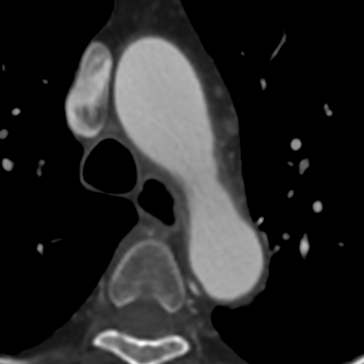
Axial CT angiogram image of the upper chest.
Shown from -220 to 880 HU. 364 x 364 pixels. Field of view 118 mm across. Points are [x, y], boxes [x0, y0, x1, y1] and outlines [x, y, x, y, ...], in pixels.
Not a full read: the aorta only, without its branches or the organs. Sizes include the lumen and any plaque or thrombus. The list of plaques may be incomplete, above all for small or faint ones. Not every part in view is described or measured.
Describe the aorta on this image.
Aortic arch: outline [141, 37, 169, 41, 196, 72, 215, 139, 217, 178, 258, 238, 262, 250, 260, 276, 256, 284, 237, 299, 215, 299, 197, 280, 189, 263, 187, 195, 165, 168, 150, 160, 131, 141, 118, 120, 114, 74, 123, 51]
- finding: no aneurysm, dissection or stenosis
- size: cut lengthwise, about 28 mm wide
- lumen: near 490 HU